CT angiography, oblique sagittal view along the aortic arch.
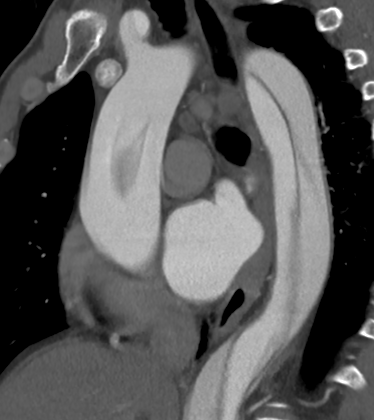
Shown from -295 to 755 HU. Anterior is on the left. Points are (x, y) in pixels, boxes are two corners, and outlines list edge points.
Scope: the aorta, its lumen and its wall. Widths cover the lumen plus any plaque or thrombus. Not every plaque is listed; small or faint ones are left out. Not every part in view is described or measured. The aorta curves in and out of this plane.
FINDINGS
Aorta from the ascending part to the arch (82, 40)-(194, 189): dissected, though this cut is not the best view of it. True lumen: (130, 49), near 390 HU. False lumen: (149, 91), about 420 HU.
Aorta from the descending thoracic part to the diaphragm outline (254, 49) (264, 49) (285, 58) (299, 72) (309, 93) (330, 209) (328, 265) (309, 313) (294, 336) (267, 363) (259, 382) (241, 401) (237, 409) (238, 419) (183, 419) (185, 404) (202, 368) (223, 343) (261, 316) (276, 277) (273, 159) (252, 114) (242, 67) (246, 53): dissection, with two lumens. True lumen: (268, 123), near 430 HU. False lumen: (205, 396); (311, 244).
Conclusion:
Dissection of the descending aorta. Dissection of the ascending aorta and aortic arch is only partly shown here. On the whole scan this is Stanford type A; other images show the ascending aorta better.